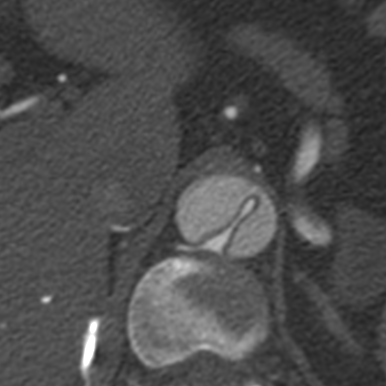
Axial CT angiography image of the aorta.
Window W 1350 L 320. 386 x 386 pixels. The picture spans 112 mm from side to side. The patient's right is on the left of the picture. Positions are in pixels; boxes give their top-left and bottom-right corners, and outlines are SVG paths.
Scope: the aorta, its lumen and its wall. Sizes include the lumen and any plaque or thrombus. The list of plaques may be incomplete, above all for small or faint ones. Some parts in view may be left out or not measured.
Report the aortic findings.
Aorta x1=178 y1=172 x2=276 y2=256: dissected, with a true and a false lumen, measuring 30 by 24 mm. True lumen: (x=214, y=241), on the posterior side. False lumen: (x=219, y=195), around most of the circumference, near 370 HU.